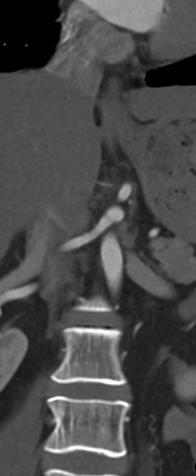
CT angiogram of the abdomen, coronal view.
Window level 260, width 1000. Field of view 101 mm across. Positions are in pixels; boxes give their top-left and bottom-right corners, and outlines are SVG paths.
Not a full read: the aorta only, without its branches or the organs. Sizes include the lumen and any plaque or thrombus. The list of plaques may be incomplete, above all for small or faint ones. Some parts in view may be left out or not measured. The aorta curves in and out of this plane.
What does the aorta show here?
Abdominal aorta outline M107 238H113L120 253V271L116 284H110L102 258V246Z: not aneurysmal, dissected or narrowed, greatest width here about 9 mm.